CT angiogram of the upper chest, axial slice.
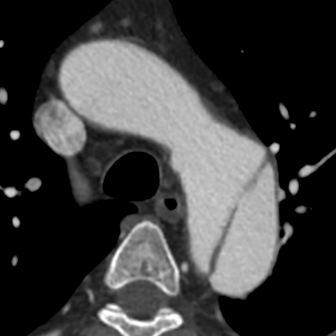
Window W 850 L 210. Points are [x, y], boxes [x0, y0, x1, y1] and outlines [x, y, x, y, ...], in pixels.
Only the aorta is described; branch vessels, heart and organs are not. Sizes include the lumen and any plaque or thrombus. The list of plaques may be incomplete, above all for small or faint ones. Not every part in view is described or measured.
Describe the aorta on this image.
[{"segment": "aortic arch", "location": "outline [104, 39, 134, 44, 156, 55, 187, 82, 220, 124, 265, 149, 265, 160, 274, 171, 276, 254, 265, 278, 242, 296, 218, 292, 208, 275, 197, 269, 190, 251, 186, 193, 170, 164, 166, 146, 149, 136, 89, 121, 64, 96, 59, 69, 66, 55, 82, 44]", "finding": "partly dissected", "true lumen": "[127, 91], near 390 HU", "false lumen": "outline [266, 163, 274, 171, 276, 254, 265, 278, 242, 296, 218, 292, 208, 278, 215, 271, 221, 245, 241, 212, 250, 187], near 390 HU"}]